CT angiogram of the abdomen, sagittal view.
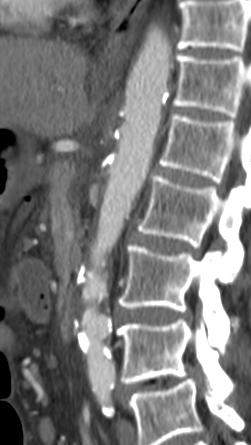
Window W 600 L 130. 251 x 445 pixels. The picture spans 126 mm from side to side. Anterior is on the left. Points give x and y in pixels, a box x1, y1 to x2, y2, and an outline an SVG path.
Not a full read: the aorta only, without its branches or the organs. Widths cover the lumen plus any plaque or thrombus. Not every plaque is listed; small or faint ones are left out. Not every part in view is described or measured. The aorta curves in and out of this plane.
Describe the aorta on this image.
Aorta from the diaphragm to the abdominal part outline M158 16L168 20L173 39L170 93L147 176L106 256L111 283L104 304L111 316L107 345L115 385L114 395H95L69 307L79 269L91 257V226L107 185V167L99 164L118 147L112 132L123 122L116 114L130 64Z: single lumen, without aneurysm or stenosis, greatest width here about 21 mm. Non-calcified wall material: outline M78 284L82 285L80 297L84 304L80 318L70 307L75 302L72 299Z; (x=93, y=228); outline M158 16H163L168 20V28L173 39L171 43L168 42L166 34L159 26L154 24Z. Calcified plaque: (x=80, y=278); (x=82, y=339); (x=108, y=354); (x=109, y=159); (x=109, y=324); (x=165, y=96).